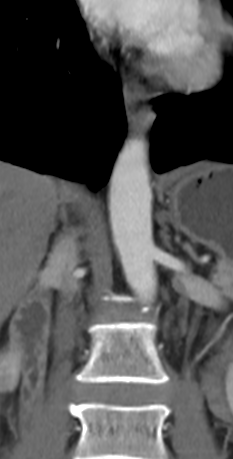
CT angiogram of the abdomen, coronal view.
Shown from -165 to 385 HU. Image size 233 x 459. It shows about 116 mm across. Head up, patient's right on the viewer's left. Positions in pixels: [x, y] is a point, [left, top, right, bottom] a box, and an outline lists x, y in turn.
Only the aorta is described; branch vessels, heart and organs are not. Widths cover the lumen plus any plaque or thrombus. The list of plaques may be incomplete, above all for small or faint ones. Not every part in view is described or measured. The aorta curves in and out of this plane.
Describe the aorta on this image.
[{"segment": "aorta from the diaphragm to the abdominal part", "location": "[111, 143, 153, 297]", "finding": "no aneurysm, dissection or stenosis", "size": "greatest width here about 19 mm"}]